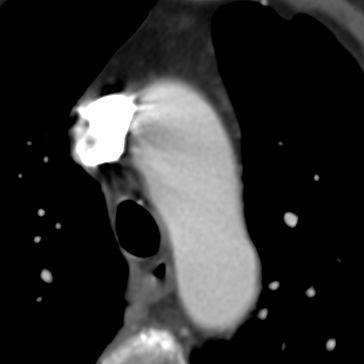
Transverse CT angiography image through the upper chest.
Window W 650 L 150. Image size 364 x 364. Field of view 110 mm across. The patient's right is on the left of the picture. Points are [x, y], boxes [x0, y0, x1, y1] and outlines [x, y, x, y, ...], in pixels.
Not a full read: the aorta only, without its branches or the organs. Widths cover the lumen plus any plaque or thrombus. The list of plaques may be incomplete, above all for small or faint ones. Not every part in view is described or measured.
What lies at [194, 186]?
Contrast-filled lumen of the aortic arch.
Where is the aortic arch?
[130, 83, 255, 328].
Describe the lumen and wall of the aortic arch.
Contrast-filled lumen: near 300 HU.
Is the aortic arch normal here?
Single lumen, without aneurysm or stenosis.
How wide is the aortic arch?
Seen along its length, about 27 mm in width.